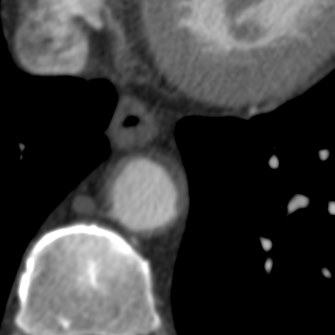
Transverse CT angiogram image through the chest.
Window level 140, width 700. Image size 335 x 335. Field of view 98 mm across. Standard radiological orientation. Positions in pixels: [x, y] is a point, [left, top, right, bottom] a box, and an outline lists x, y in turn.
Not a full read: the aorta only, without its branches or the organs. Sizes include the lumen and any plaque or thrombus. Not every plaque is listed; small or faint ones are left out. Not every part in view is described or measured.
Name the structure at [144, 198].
Contrast-filled lumen of the descending thoracic aorta.
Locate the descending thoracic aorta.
[115, 152, 183, 227].
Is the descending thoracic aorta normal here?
Not aneurysmal, dissected or narrowed.
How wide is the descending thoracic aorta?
Measuring 23 by 20 mm.
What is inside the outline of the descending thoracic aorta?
Contrast-filled lumen: outline [139, 161, 160, 168, 174, 191, 174, 213, 155, 227, 130, 227, 115, 214, 115, 185, 125, 170]. Non-calcified wall material: [165, 164], along the left anterior wall.